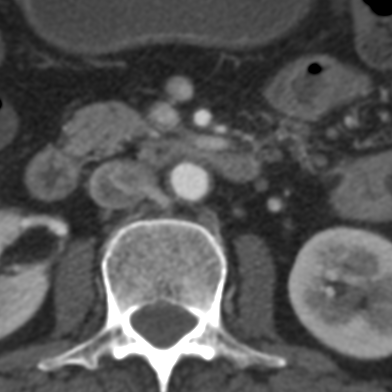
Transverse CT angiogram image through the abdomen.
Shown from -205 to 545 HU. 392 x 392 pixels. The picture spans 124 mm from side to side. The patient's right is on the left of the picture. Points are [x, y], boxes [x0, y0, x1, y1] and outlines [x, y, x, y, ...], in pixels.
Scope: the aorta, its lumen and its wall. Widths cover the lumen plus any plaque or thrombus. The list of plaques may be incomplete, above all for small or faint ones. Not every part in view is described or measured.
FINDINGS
Abdominal aorta [170, 164, 208, 199]: no aneurysm, dissection or stenosis, about 12 mm across.
Impression:
No aneurysm, dissection or stenosis here.